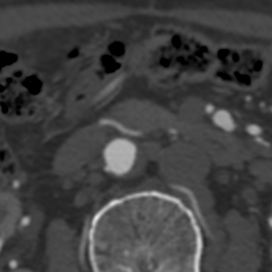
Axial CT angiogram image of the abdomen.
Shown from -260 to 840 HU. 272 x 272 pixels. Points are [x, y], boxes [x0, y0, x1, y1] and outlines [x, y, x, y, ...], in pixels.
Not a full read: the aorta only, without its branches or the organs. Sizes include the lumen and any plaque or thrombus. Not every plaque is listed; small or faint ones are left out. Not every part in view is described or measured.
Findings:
Abdominal aorta outline [114, 138, 133, 141, 142, 153, 142, 162, 134, 172, 107, 174, 104, 171, 104, 148]: no aneurysm, dissection or stenosis. Contrast-filled lumen: near 480 HU. Non-calcified plaque or thrombus: [138, 162], along the left wall.
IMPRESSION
No aneurysm, dissection or stenosis here. Atherosclerosis, with non-calcified plaque or thrombus.